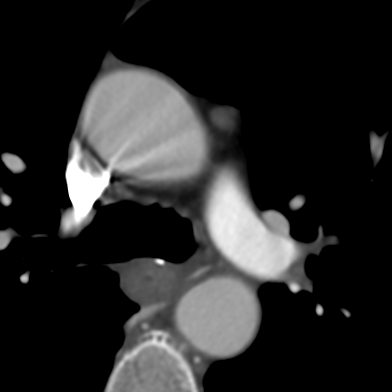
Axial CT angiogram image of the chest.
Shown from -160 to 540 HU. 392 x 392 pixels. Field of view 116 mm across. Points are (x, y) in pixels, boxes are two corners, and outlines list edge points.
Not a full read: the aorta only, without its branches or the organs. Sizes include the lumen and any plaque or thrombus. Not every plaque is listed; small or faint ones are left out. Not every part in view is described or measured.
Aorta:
Ascending aorta (83, 71)-(204, 178): no aneurysm, dissection or stenosis, about 29 mm wide, cut at a slant.
Descending aorta (178, 279)-(256, 354): single lumen, without aneurysm or stenosis, 24 x 23 mm. Contrast-filled lumen: near 280 HU.
Impression:
No aneurysm, dissection or stenosis here.